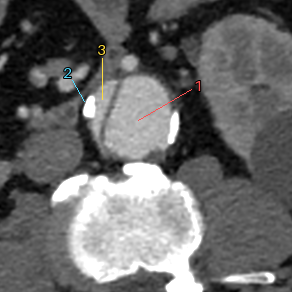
Transverse CT angiogram image through the abdomen.
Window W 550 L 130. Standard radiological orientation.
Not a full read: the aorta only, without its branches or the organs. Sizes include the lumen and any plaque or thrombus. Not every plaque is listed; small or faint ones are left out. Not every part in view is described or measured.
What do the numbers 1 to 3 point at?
1. False lumen of the abdominal aorta.
2. Wall calcification in the abdominal aorta.
3. True lumen of the abdominal aorta.
Dissection of the abdominal aorta. Calcified plaque.